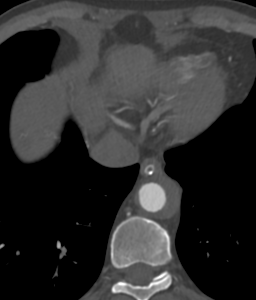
CT angiogram of the chest, axial slice.
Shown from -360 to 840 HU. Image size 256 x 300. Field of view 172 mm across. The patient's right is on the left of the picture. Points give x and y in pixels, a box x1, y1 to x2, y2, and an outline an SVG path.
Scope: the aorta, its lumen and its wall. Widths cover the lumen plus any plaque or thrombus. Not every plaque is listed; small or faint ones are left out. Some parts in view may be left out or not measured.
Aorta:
Descending thoracic aorta outline M156 175L170 178L177 185L180 193L177 207L170 214L162 217L148 214L141 207L138 199V191L141 185L148 178Z: dissected, with a true and a false lumen, measuring 29 by 28 mm. True lumen: outline M150 182L159 184L164 190L166 197V201L162 208L154 212L144 209L139 202L138 196V191L141 186Z, along the right wall, about 520 HU. False lumen: (x=172, y=193), along the left wall, about 60 HU.
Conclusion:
Dissection of the descending thoracic aorta.